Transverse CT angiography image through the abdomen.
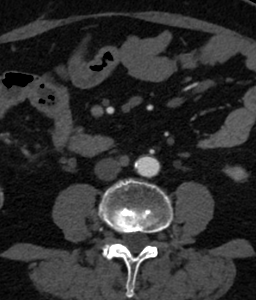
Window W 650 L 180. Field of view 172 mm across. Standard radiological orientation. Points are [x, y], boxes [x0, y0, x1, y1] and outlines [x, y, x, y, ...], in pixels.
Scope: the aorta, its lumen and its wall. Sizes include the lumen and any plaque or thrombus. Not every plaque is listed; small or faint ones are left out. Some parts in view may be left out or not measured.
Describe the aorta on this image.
Abdominal aorta outline [145, 157, 154, 159, 158, 164, 158, 168, 153, 174, 144, 175, 135, 166, 137, 160]: single lumen, without aneurysm or stenosis, short axis about 12 mm (oblique cut). Patent lumen: near 300 HU. Wall calcification: [136, 164], along the right wall.